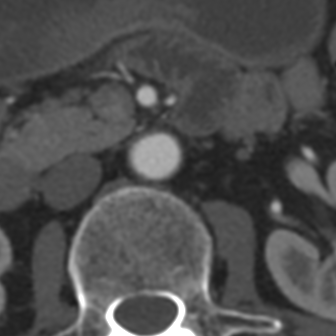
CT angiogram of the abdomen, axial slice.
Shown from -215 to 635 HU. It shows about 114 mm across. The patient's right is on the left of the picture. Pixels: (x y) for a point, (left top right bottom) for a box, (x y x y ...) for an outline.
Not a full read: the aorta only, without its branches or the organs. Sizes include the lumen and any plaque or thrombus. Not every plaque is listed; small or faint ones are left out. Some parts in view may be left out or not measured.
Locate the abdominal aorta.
(132 134 178 178).
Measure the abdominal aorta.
Diameter about 16 mm.
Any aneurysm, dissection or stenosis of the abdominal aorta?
Single lumen, without aneurysm or stenosis.
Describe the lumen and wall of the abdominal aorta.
Contrast-filled lumen: about 350 HU.